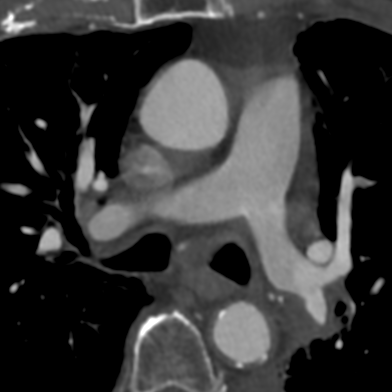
CT angiogram of the chest, axial slice.
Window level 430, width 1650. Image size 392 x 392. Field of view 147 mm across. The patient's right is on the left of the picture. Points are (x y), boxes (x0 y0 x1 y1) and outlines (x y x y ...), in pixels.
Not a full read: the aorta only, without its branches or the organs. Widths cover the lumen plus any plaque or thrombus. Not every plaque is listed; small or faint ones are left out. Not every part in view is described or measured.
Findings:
Ascending aorta (140 59 227 150): no aneurysm, dissection or stenosis, about 33 mm across.
Descending aorta (214 299 268 365): single lumen, without aneurysm or stenosis, short axis about 20 mm (oblique cut). Patent lumen: about 620 HU. Calcified plaque: (221 314), on the right anterior side; (239 364), along the posterior wall.
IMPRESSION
No aneurysm, dissection or stenosis here. Atherosclerosis, with aortic wall calcification.